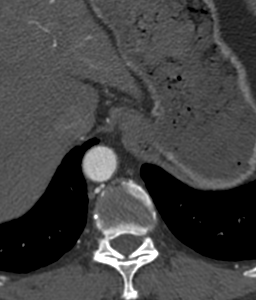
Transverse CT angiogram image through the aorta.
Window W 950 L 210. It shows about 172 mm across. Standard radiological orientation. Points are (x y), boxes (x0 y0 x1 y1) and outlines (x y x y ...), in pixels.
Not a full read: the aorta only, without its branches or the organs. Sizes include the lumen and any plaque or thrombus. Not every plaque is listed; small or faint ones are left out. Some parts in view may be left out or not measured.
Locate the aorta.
Outline (97 147 104 147 110 150 115 160 114 169 106 179 102 180 91 178 84 167 86 155).
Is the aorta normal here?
Single lumen, without aneurysm or stenosis.
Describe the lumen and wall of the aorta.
Lumen: about 410 HU.
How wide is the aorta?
23 x 21 mm.